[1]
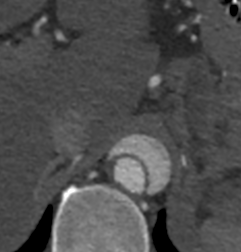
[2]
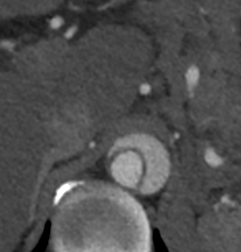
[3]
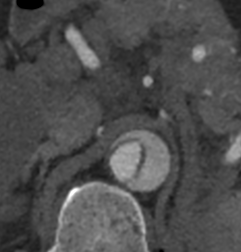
Axial CT angiography series of the aorta from top to bottom.
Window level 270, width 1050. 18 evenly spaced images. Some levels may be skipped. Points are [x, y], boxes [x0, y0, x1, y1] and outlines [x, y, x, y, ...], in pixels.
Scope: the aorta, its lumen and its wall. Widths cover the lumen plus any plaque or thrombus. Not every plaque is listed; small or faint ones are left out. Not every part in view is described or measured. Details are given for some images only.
Image 2. Aorta [110, 134, 169, 193]: dissection. True lumen: [126, 169], along the right posterior wall. False lumen: [156, 162], along the left wall, about 330 HU.
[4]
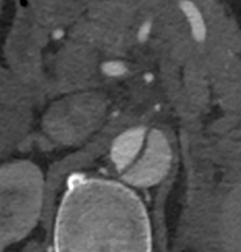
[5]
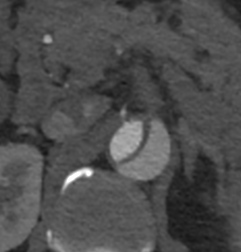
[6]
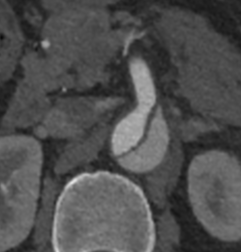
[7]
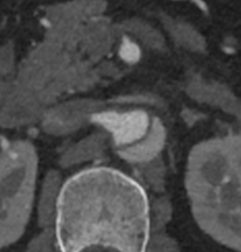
Image 7. Abdominal aorta [104, 112, 163, 160]: dissected, with a true and a false lumen. True lumen: [128, 130], along the right anterior wall. False lumen: [154, 143], along the left posterior wall, near 270 HU.
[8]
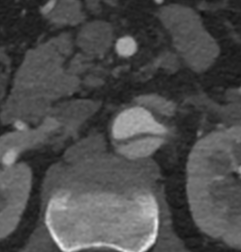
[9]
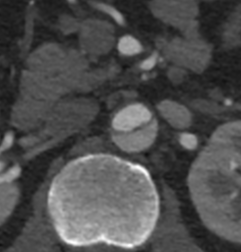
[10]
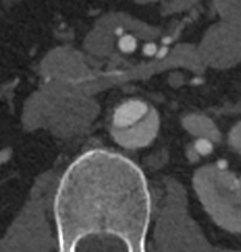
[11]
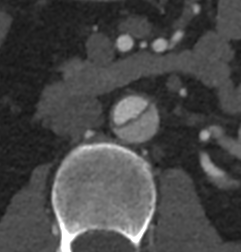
Image 11. Abdominal aorta [114, 97, 157, 139]: dissection, with two lumens. True lumen: [129, 108], on the right anterior side. False lumen: [147, 123], on the left posterior side, near 260 HU.
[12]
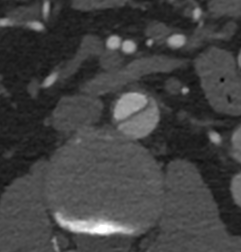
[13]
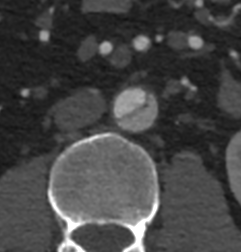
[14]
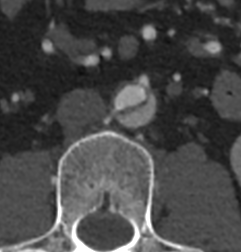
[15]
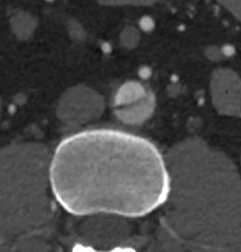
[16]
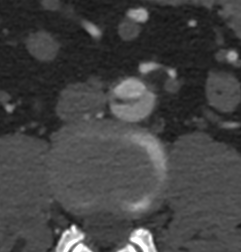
Image 13. Abdominal aorta [114, 85, 155, 129]: dissection. True lumen: [128, 101], along the right anterior wall. False lumen: [138, 123], on the left posterior side, about 260 HU. Non-calcified plaque or thrombus: [149, 91], on the left anterior side.
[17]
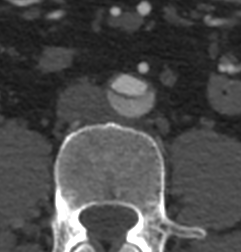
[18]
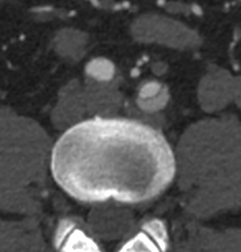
Image 18. Right iliac artery [87, 60, 119, 88]: dissected segment. True lumen: [101, 69]. Non-calcified plaque or thrombus: [103, 84], along the posterior wall. Left iliac artery [139, 83, 165, 108]: dissected, with a true and a false lumen. True lumen: [149, 89], on the right anterior side. False lumen: [151, 103], along the posterior wall, near 260 HU.
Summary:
Dissection of the aorta, right iliac artery and left iliac artery, seen from images 1 to 18, widest on image 5.